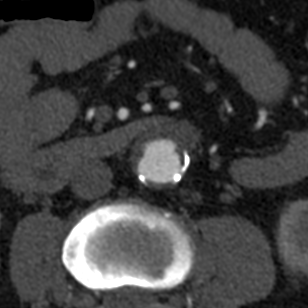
CT angiogram of the abdomen, axial slice.
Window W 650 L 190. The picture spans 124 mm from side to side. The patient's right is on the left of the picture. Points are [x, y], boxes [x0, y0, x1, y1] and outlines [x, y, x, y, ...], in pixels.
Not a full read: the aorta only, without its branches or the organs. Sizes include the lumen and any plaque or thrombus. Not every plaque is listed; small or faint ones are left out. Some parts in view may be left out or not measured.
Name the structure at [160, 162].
Lumen of the abdominal aorta.
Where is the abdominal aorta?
Outline [152, 129, 174, 132, 189, 152, 187, 170, 170, 185, 147, 185, 133, 172, 130, 164, 133, 143, 144, 132].
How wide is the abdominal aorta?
24 x 23 mm.
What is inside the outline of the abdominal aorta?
Lumen: outline [155, 141, 171, 141, 174, 144, 179, 169, 170, 181, 153, 181, 138, 171, 147, 144], taking 50% of the vessel's area, near 290 HU. Wall thickening: outline [152, 129, 174, 132, 185, 146, 179, 149, 181, 154, 178, 155, 171, 140, 150, 141, 146, 144, 135, 174, 130, 164, 133, 143, 144, 132], on the right anterior side. Wall calcification: [141, 177], on the right posterior side; [177, 177], on the left posterior side.
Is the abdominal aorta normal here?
Non-enhancing wall thickening beside the lumen.